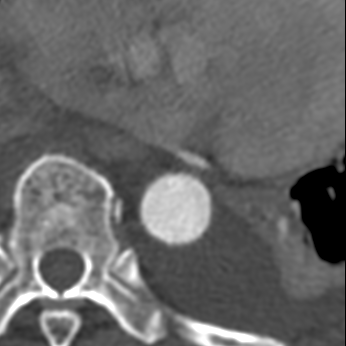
Axial CT angiography image of the chest.
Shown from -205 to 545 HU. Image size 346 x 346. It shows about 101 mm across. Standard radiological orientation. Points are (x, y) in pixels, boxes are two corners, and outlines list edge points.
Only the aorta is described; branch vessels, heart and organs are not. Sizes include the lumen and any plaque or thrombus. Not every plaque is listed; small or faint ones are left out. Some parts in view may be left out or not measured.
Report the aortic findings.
Descending aorta: (141, 175)-(209, 243)
- finding: no aneurysm, dissection or stenosis
- size: 20 x 20 mm
- patent lumen: near 390 HU